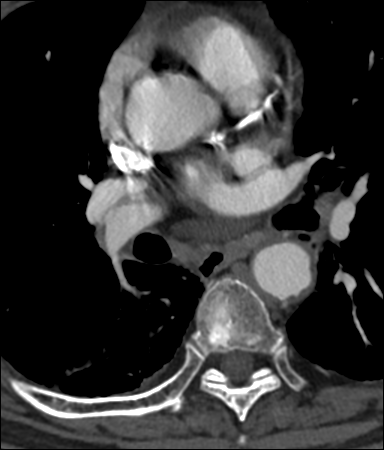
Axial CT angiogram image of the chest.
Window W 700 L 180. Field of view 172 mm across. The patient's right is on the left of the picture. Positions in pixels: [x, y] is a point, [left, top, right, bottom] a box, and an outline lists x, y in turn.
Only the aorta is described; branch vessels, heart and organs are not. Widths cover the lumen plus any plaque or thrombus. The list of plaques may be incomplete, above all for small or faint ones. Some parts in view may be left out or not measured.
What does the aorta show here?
Descending aorta outline [273, 237, 296, 240, 309, 252, 314, 263, 314, 278, 309, 289, 293, 302, 269, 302, 263, 299, 249, 282, 248, 262, 252, 252, 262, 242]: no aneurysm, dissection or stenosis, 30 x 30 mm. Lumen: outline [281, 243, 299, 246, 308, 257, 308, 285, 297, 294, 286, 297, 277, 297, 264, 290, 254, 274, 257, 254, 265, 248], near 300 HU. Non-calcified wall material: [265, 295], along the right posterior wall; [271, 242], on the anterior side; [291, 299], on the posterior side.